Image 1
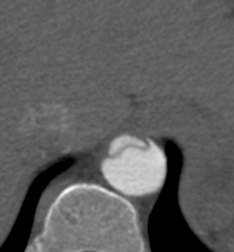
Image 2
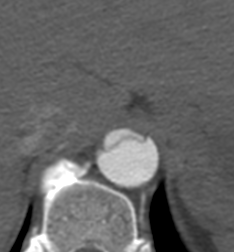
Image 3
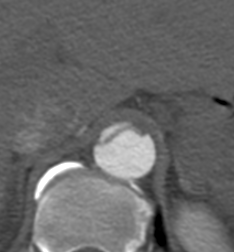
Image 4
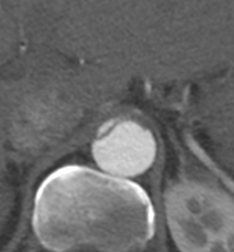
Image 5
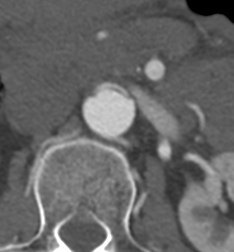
CT angiogram of the aorta, axial stack going downward.
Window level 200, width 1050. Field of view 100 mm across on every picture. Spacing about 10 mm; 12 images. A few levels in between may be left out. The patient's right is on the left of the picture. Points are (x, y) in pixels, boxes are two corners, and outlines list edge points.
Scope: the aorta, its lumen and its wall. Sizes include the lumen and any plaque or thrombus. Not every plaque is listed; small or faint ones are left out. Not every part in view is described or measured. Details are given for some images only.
Image 5. Abdominal aorta (83, 83)-(133, 137): dissected, with a true and a false lumen, diameter about 22 mm. True lumen: (107, 87), on the anterior side; (123, 94), on the left anterior side. False lumen: (110, 115), about 490 HU.
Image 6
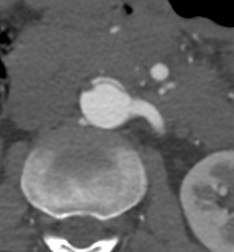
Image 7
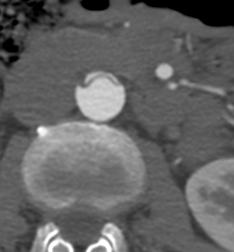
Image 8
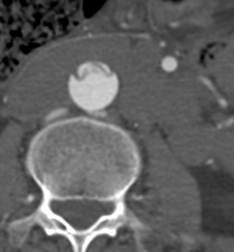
Image 6. Abdominal aorta (81, 78)-(132, 127): dissection, with two lumens, 22 x 21 mm. True lumen: (118, 86), along the anterior wall. False lumen: (105, 107), near 490 HU.
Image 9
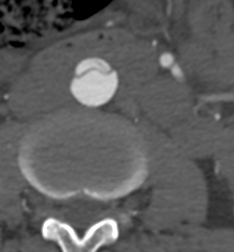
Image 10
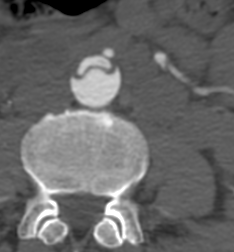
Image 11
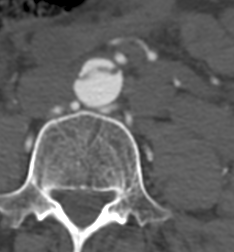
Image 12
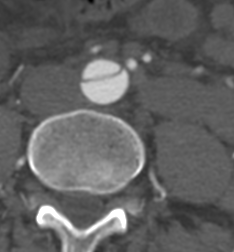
Image 9. Abdominal aorta (72, 59)-(116, 105): dissection, 20 x 19 mm. True lumen: (89, 64), on the anterior side. False lumen: (95, 88), near 500 HU.
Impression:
Dissection of the aorta, seen from images 1 to 12, widest on image 4 (short axis about 26 mm).